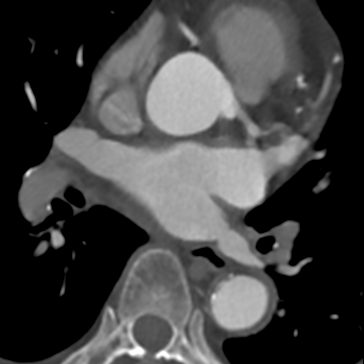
Transverse CT angiography image through the chest.
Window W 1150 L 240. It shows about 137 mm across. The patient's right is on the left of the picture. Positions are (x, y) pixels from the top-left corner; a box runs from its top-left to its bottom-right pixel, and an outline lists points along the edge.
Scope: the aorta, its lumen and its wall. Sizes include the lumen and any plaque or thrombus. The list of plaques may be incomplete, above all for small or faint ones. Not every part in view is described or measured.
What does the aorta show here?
Proximal ascending aorta outline (187, 51) (207, 57) (219, 69) (223, 114) (206, 129) (174, 136) (160, 130) (147, 116) (145, 96) (161, 66) (169, 58): single lumen, without aneurysm or stenosis, short axis about 29 mm (oblique cut).
Descending aorta outline (231, 268) (243, 268) (261, 275) (271, 287) (271, 307) (265, 319) (254, 328) (227, 329) (211, 315) (209, 301) (213, 283) (222, 272): not aneurysmal, dissected or narrowed, diameter about 24 mm. Lumen: outline (235, 275) (252, 277) (267, 290) (265, 312) (249, 328) (227, 329) (214, 318) (218, 297) (215, 289) (224, 286) (226, 280) (233, 281). Non-calcified plaque or thrombus: (240, 271), on the anterior side.